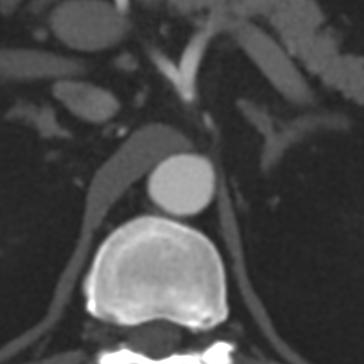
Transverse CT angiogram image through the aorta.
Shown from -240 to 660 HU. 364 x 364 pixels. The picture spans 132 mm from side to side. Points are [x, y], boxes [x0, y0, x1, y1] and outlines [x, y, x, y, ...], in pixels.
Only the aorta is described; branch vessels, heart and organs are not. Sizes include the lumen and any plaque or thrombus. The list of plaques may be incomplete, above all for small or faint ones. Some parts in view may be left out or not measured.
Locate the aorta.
Outline [176, 155, 193, 155, 212, 168, 210, 197, 196, 212, 169, 212, 150, 195, 150, 178, 155, 169].
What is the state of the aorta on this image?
Not aneurysmal, dissected or narrowed.
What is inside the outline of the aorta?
Contrast-filled lumen: near 370 HU.
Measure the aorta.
Diameter about 22 mm.